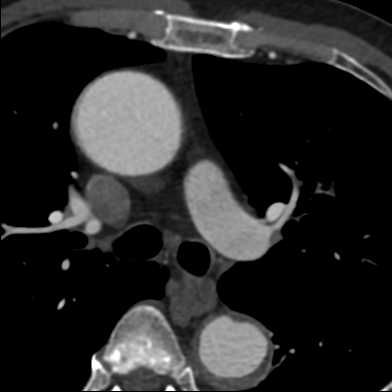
Transverse CT angiography image through the chest.
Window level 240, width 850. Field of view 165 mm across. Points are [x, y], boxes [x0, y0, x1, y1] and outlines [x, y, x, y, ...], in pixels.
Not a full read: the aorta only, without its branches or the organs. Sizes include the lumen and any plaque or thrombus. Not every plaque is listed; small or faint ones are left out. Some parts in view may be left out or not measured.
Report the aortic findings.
Ascending aorta [73, 71, 181, 174]: dilated, diameter about 45 mm. Patent lumen: near 380 HU.
Descending thoracic aorta [196, 312, 272, 386]: mildly dilated, 34 x 32 mm. Patent lumen: [232, 348], about 340 HU. Non-calcified wall material: [204, 370], on the right posterior side; [235, 317], along the left anterior wall; [247, 380], along the left posterior wall.